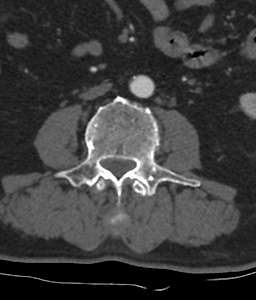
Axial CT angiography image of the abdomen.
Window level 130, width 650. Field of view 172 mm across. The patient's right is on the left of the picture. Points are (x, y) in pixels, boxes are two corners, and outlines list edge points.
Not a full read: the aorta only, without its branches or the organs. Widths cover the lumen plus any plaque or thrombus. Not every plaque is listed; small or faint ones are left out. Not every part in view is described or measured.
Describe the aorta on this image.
Abdominal aorta outline (136, 76) (147, 77) (152, 82) (153, 89) (149, 95) (138, 96) (131, 90) (131, 83): not aneurysmal, dissected or narrowed, 16 x 14 mm.